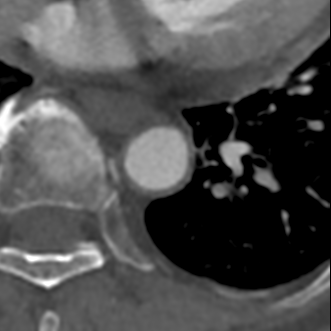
Axial CT angiogram image of the chest.
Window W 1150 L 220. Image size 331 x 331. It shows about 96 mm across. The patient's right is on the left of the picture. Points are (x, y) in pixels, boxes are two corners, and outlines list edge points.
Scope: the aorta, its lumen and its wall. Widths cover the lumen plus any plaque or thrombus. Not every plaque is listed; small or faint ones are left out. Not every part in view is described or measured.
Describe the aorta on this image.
[{"segment": "descending thoracic aorta", "location": "(126, 128)-(187, 189)", "finding": "single lumen, without aneurysm or stenosis", "size": "diameter about 19 mm"}]